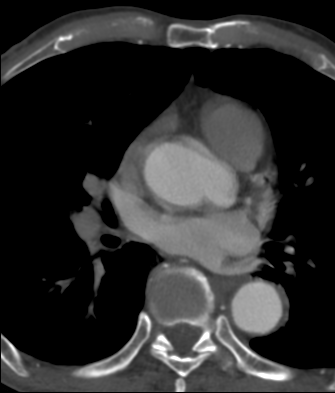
Transverse CT angiography image through the chest.
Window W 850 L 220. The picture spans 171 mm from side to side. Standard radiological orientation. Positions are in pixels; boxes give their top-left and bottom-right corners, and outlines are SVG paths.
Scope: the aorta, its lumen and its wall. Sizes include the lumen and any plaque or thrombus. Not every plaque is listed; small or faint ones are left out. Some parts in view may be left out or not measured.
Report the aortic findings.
Descending aorta: x1=232 y1=280 x2=282 y2=333
- finding: no aneurysm, dissection or stenosis
- size: diameter about 27 mm